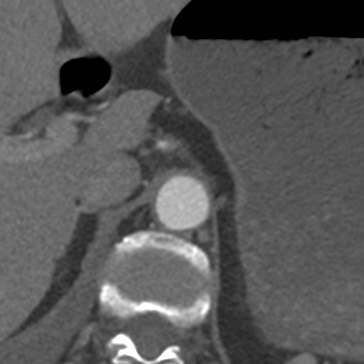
CT angiography of the abdomen, axial slice.
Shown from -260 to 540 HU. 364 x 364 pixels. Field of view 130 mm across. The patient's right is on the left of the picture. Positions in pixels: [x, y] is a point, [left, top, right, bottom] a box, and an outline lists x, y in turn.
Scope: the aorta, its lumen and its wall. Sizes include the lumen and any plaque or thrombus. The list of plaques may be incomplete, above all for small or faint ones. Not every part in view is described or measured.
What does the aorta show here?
Abdominal aorta outline [174, 175, 192, 177, 206, 193, 208, 212, 194, 227, 170, 229, 156, 212, 158, 191]: single lumen, without aneurysm or stenosis, diameter about 19 mm. Patent lumen: near 300 HU.